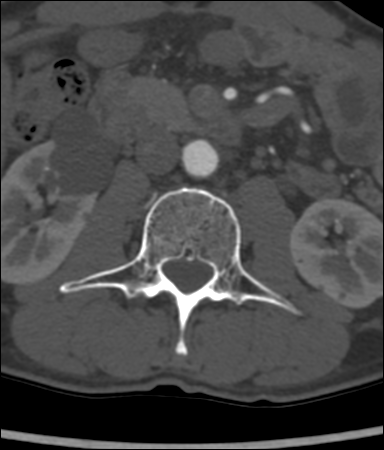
Axial CT angiogram image of the abdomen.
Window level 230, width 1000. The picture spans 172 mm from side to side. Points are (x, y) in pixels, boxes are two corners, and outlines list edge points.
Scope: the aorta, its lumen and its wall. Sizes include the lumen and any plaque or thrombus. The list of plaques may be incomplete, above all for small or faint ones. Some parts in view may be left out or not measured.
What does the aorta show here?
Abdominal aorta (180, 141)-(216, 174): single lumen, without aneurysm or stenosis, 17 x 15 mm.